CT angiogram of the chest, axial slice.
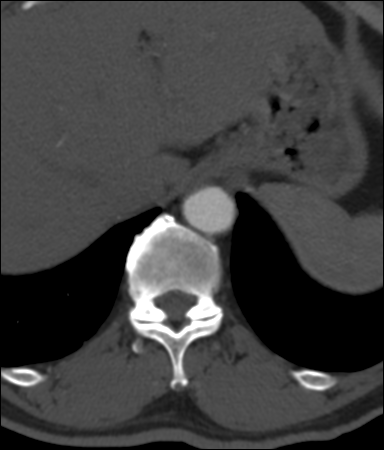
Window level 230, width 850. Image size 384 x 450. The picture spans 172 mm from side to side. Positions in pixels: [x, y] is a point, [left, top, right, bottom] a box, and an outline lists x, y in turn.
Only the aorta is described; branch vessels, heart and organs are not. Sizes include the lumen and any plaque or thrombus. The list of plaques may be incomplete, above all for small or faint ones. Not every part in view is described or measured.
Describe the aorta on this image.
Descending thoracic aorta: [185, 189, 231, 230]
- finding: not aneurysmal, dissected or narrowed
- size: measuring 21 by 19 mm
- lumen: near 340 HU